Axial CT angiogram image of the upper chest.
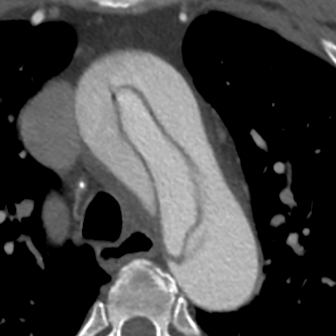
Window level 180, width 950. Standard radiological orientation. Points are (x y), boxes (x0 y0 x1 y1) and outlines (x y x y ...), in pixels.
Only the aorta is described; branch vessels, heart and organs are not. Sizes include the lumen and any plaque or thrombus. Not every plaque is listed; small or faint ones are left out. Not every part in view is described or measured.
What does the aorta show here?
Aortic arch outline (125 51 150 53 172 66 196 101 216 164 246 217 257 249 253 291 236 308 203 308 175 285 167 274 160 220 92 153 79 132 74 102 81 77 94 62): dissection, with two lumens. True lumen: outline (129 86 196 173 196 228 187 250 177 258 166 251 162 241 160 184 134 145 127 144 121 136 125 132 120 112 112 110 116 92). False lumen: (209 272), near 370 HU.